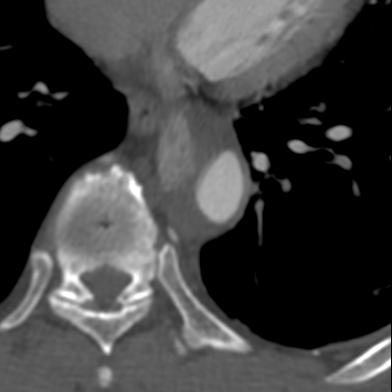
Axial CT angiogram image of the chest.
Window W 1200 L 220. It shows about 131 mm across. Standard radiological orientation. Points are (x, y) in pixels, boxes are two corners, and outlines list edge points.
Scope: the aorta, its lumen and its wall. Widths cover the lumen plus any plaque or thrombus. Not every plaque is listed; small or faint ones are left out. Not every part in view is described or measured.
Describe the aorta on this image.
Descending thoracic aorta: outline (185, 110) (212, 112) (226, 124) (242, 175) (242, 193) (236, 209) (225, 220) (211, 226) (190, 226) (178, 220) (167, 207) (161, 189) (161, 138) (169, 120)
- finding: dissection
- size: about 27 mm wide, cut at a slant
- true lumen: outline (224, 152) (232, 152) (238, 162) (242, 193) (236, 209) (225, 220) (216, 222) (199, 207) (197, 187) (207, 169), on the left posterior side, about 410 HU
- false lumen: outline (173, 118) (184, 119) (190, 161) (180, 183) (169, 189) (161, 173) (161, 138), on the right anterior side, about 160 HU
- non-calcified wall material: (207, 136), near 10 HU